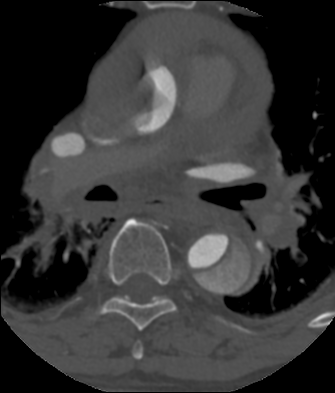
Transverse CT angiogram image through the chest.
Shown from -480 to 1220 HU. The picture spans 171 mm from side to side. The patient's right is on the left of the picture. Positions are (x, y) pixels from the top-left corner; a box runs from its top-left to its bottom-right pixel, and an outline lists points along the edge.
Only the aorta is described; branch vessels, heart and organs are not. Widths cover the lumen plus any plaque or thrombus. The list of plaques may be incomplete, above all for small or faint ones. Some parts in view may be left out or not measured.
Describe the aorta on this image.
Ascending aorta (90, 45)-(182, 135): dissection, with two lumens, about 47 mm across. True lumen: outline (153, 63) (157, 67) (164, 66) (172, 75) (176, 85) (176, 101) (171, 115) (163, 125) (152, 133) (140, 134) (133, 123) (134, 118) (138, 115) (152, 110) (153, 88) (145, 78) (148, 68), on the left posterior side. False lumen: (119, 90), around most of the circumference, near 30 HU.
Descending aorta (187, 225)-(258, 296): dissected, with a true and a false lumen, 37 x 37 mm. True lumen: (207, 250), on the right anterior side, near 680 HU. False lumen: (235, 270), about 250 HU.
Stanford type A dissection, since it involves the ascending aorta.